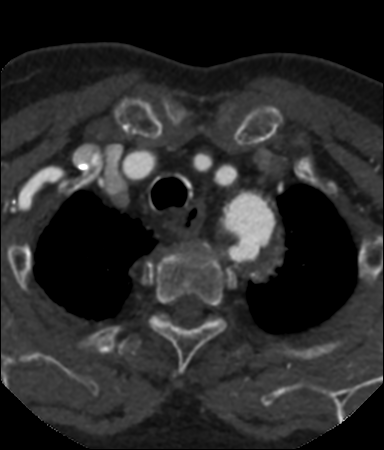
CT angiography of the upper chest, axial slice.
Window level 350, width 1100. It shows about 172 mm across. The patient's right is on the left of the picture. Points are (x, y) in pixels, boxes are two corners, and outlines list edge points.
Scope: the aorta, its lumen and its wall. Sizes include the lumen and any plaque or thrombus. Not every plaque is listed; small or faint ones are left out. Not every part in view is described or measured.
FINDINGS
Aortic arch outline (249, 192) (260, 192) (273, 204) (273, 219) (279, 232) (279, 244) (275, 252) (261, 269) (253, 273) (242, 272) (228, 255) (233, 238) (222, 225) (227, 202) (235, 197) (243, 197): no dissection or stenosis seen; the true width is hard to judge on this cut, only partly in this plane. Contrast-filled lumen: (250, 228). Non-calcified plaque or thrombus: outline (276, 239) (279, 239) (279, 244) (264, 266) (253, 273) (243, 272) (245, 265) (257, 261) (269, 243), about 50 HU.
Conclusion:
No dissection or stenosis here. Non-calcified plaque or thrombus.